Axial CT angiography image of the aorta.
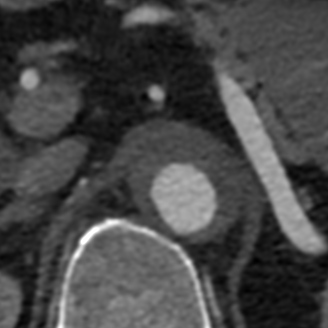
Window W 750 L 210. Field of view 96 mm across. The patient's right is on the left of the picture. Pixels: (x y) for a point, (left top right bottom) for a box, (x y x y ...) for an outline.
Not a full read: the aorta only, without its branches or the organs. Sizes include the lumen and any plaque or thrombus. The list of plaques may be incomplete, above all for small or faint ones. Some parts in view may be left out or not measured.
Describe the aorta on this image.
[{"segment": "aorta", "location": "(136 134 236 239)", "finding": "non-enhancing thickening of the wall that narrows the lumen", "size": "measuring 33 by 28 mm", "patent lumen": "(184 197), on the posterior side, taking 40% of the vessel's area", "wall thickening": "(182 150), nearly circumferential"}]